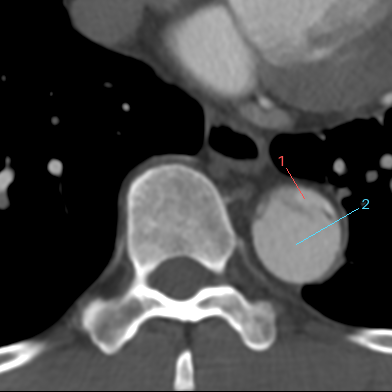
CT angiogram of the chest, axial slice.
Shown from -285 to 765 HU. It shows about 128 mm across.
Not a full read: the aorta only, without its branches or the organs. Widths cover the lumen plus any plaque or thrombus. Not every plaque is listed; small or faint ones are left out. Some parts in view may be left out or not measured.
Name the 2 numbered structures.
1. True lumen of the descending thoracic aorta.
2. False lumen of the descending thoracic aorta.
Dissection of the descending thoracic aorta.